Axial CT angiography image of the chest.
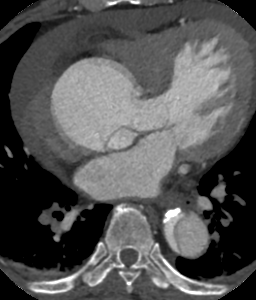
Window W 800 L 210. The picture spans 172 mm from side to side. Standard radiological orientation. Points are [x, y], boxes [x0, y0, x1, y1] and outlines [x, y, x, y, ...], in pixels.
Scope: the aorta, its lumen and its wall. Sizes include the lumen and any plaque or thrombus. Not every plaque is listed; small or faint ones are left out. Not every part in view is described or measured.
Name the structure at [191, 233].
False lumen of the descending aorta.
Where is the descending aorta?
Outline [177, 208, 189, 208, 193, 210, 199, 216, 205, 227, 207, 234, 206, 243, 203, 248, 194, 255, 183, 255, 175, 251, 166, 238, 163, 217, 168, 210].
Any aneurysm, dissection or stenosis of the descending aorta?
Dissection, with two lumens.
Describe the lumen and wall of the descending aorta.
True lumen: outline [182, 212, 184, 215, 178, 220, 173, 229, 173, 235, 177, 242, 175, 251, 166, 238, 164, 226, 171, 218, 176, 217], along the right wall. False lumen: [191, 233], along the left posterior wall, near 260 HU. Non-calcified wall material: [187, 211], on the anterior side, near 80 HU. Calcified plaque: [169, 213], on the right anterior side.
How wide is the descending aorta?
Short axis about 28 mm (oblique cut).